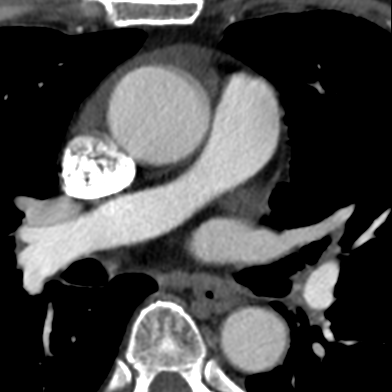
CT angiography of the chest, axial slice.
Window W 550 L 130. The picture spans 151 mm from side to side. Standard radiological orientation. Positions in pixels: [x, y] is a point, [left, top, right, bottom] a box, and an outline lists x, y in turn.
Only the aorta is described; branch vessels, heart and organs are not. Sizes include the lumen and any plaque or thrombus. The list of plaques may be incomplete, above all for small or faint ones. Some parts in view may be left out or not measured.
Aorta:
Proximal ascending aorta [109, 60, 209, 162]: mildly dilated, 41 x 39 mm. Patent lumen: near 240 HU.
Descending aorta [224, 310, 283, 368]: single lumen, without aneurysm or stenosis, measuring 24 by 23 mm.
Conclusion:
Mild dilatation of the proximal ascending aorta.